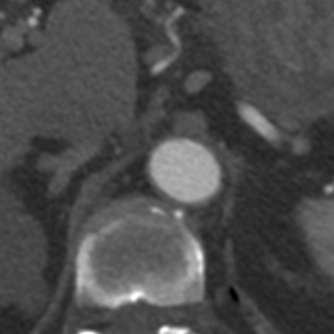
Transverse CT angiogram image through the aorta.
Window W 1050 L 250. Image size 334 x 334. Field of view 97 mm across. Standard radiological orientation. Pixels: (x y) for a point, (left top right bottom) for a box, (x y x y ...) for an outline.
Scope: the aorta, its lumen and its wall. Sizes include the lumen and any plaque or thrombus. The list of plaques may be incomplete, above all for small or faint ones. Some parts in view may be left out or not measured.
Aorta:
Aorta (149 139 219 202): single lumen, without aneurysm or stenosis, 22 x 18 mm. Patent lumen: near 410 HU.
Impression:
No aneurysm, dissection or stenosis here.